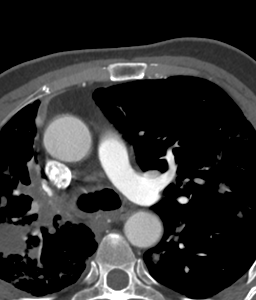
Axial CT angiogram image of the chest.
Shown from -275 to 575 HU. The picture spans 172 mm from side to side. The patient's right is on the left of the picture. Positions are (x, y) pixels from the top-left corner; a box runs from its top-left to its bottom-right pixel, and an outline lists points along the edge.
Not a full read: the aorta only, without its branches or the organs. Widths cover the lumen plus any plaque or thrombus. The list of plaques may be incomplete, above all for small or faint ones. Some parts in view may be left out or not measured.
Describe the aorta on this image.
Ascending aorta outline (62, 116) (71, 116) (80, 120) (88, 130) (90, 146) (87, 152) (78, 160) (61, 160) (53, 156) (45, 147) (44, 134) (46, 129) (55, 119): not aneurysmal, dissected or narrowed, 32 x 30 mm. Lumen: near 320 HU.
Descending aorta outline (137, 212) (145, 212) (153, 215) (160, 223) (160, 234) (150, 245) (134, 245) (125, 234) (125, 223): single lumen, without aneurysm or stenosis, about 24 mm across.